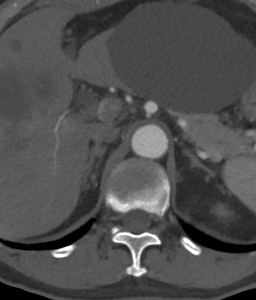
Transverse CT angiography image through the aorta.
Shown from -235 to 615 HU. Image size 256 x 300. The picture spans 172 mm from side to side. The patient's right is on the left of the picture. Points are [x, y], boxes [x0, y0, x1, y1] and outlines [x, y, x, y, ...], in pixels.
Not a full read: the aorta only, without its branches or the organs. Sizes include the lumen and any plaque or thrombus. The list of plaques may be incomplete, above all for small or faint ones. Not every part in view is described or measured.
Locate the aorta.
[132, 126, 167, 156].
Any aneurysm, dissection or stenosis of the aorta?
No aneurysm, dissection or stenosis.
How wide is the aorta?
24 x 21 mm.
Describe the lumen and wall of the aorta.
Contrast-filled lumen: about 310 HU.